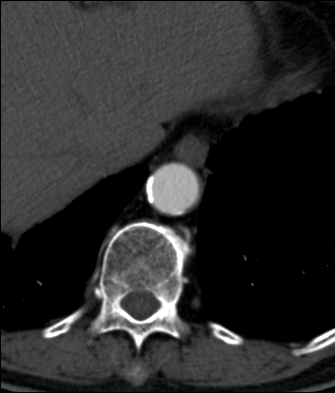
Transverse CT angiography image through the chest.
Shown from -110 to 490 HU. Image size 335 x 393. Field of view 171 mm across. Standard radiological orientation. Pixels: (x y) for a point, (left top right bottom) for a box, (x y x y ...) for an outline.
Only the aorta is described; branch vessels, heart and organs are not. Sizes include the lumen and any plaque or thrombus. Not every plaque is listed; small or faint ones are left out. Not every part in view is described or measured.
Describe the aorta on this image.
[{"segment": "descending aorta", "location": "outline (170 164 185 166 194 174 197 181 197 197 182 214 167 213 148 201 148 178 163 166)", "finding": "single lumen, without aneurysm or stenosis", "size": "measuring 27 by 26 mm", "contrast-filled lumen": "near 290 HU", "wall calcification": "(149 185), on the right side"}]